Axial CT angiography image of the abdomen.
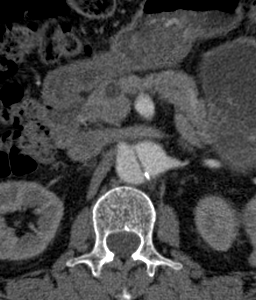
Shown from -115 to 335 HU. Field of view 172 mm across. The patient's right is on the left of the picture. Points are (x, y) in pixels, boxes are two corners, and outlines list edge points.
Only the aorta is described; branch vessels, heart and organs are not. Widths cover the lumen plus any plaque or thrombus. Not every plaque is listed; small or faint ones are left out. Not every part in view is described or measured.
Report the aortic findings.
[{"segment": "abdominal aorta", "location": "(117, 142)-(166, 183)", "finding": "dissection", "size": "measuring 35 by 26 mm", "true lumen": "outline (144, 142) (150, 142) (153, 145) (157, 145) (166, 156) (163, 169) (153, 176) (145, 169) (136, 151) (132, 148) (132, 146), along the left anterior wall, about 180 HU", "false lumen": "outline (126, 146) (131, 147) (134, 152) (135, 159) (143, 175) (143, 181) (141, 182) (132, 183) (125, 181) (117, 171) (117, 157), along the right wall, near 170 HU", "calcified plaque": "(146, 174), along the left posterior wall"}]